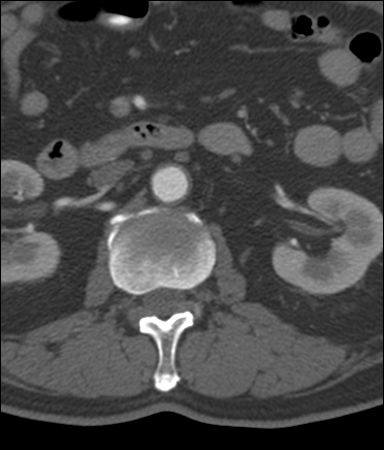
Transverse CT angiogram image through the abdomen.
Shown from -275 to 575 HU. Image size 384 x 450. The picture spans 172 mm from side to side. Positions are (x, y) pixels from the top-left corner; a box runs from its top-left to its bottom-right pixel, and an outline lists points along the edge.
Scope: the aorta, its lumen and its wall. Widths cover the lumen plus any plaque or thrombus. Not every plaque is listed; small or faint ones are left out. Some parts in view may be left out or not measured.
Aorta:
Abdominal aorta (153, 168)-(185, 200): no aneurysm, dissection or stenosis, 16 x 15 mm.
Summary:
No aneurysm, dissection or stenosis here.